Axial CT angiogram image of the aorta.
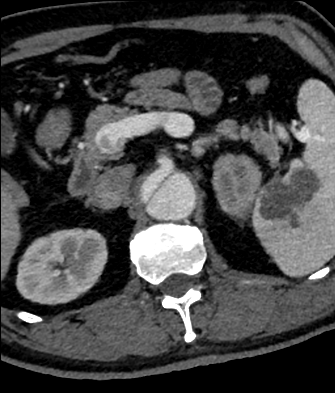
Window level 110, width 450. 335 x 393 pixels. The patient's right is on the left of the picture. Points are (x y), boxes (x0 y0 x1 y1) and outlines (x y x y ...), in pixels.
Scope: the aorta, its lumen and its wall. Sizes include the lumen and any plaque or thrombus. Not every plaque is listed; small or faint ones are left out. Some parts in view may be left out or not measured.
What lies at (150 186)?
True lumen of the aorta.
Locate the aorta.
Outline (161 156 170 159 176 171 184 173 194 186 197 198 194 207 185 219 157 219 138 201 140 186 144 178 157 168 159 165 157 160).
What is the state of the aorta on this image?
Dissection.
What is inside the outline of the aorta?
True lumen: outline (162 156 172 161 173 172 170 174 172 176 150 202 147 204 139 202 140 186 145 178 160 166 157 160), on the right anterior side, about 220 HU. False lumen: outline (175 172 184 173 193 185 193 189 197 195 194 207 185 219 157 219 147 211 147 206), on the left posterior side, about 210 HU.